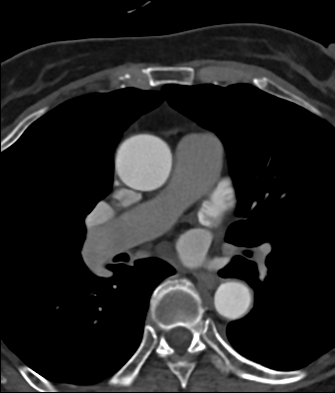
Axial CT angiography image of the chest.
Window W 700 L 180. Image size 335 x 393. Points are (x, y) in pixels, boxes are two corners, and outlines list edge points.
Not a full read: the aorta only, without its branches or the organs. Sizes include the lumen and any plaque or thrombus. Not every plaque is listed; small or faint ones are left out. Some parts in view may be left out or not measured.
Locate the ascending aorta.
Outline (139, 135) (148, 135) (159, 139) (167, 147) (171, 155) (171, 165) (167, 177) (160, 185) (152, 189) (136, 189) (126, 184) (117, 169) (118, 151) (122, 144) (128, 139).
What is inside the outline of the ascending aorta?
Contrast-filled lumen: about 310 HU.
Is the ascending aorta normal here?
No aneurysm, dissection or stenosis.
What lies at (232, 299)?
Contrast-filled lumen of the descending thoracic aorta.
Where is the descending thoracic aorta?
Outline (225, 283) (239, 283) (249, 293) (247, 308) (236, 317) (225, 316) (216, 308) (216, 292).
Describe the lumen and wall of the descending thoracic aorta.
Contrast-filled lumen: about 340 HU.
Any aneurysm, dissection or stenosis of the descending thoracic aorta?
Not aneurysmal, dissected or narrowed.